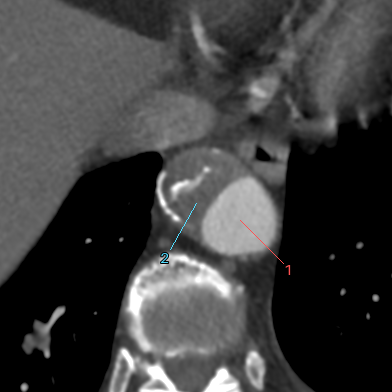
Axial CT angiography image of the chest.
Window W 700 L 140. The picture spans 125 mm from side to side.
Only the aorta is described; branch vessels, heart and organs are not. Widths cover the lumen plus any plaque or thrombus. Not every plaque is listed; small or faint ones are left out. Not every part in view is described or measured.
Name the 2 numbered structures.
1. True lumen of the descending aorta.
2. Non-calcified plaque or thrombus in the descending aorta.
Dissection of the descending aorta. Aortic wall calcification.